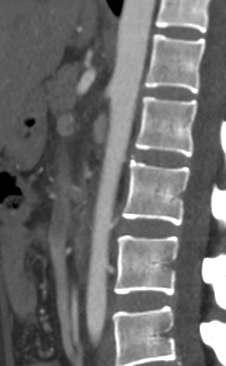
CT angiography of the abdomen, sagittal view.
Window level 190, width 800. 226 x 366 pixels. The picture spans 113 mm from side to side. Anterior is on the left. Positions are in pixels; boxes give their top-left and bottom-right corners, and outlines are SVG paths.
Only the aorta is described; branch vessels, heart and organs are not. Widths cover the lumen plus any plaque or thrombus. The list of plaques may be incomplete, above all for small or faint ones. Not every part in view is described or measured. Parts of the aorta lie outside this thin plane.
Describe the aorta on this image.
Aorta from the descending thoracic part to the abdominal part outline M125 0H154V3L125 156L113 193L112 227L107 237L105 312L101 331H97L88 327L87 292L92 234L111 122V98L107 89L115 70L119 23Z: normal, only partly in this plane.